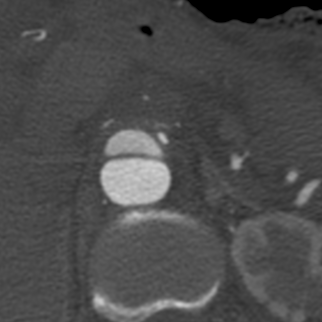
CT angiography of the aorta, axial slice.
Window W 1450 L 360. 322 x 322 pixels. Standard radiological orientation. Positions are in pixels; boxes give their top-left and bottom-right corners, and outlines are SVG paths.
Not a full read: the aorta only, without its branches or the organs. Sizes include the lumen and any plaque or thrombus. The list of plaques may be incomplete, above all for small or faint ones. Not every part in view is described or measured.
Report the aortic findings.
Aorta: x1=100 y1=128 x2=170 y2=207
- finding: dissection, with two lumens
- true lumen: (x=135, y=181), along the posterior wall
- false lumen: outline M128 128L144 130L156 140L158 133H164L168 142L161 144L163 156L135 157L132 152L105 155L107 140L119 130Z, along the anterior wall, near 540 HU